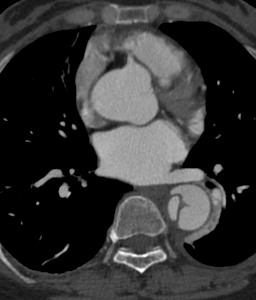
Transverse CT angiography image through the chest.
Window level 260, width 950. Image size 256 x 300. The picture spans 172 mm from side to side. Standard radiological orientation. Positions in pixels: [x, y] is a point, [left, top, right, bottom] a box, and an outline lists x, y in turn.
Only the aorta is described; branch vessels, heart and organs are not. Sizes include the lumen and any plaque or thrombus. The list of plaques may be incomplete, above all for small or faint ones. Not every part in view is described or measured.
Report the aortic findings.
[{"segment": "descending aorta", "location": "[162, 185, 209, 229]", "finding": "dissection", "size": "measuring 32 by 29 mm", "true lumen": "[172, 206], on the right side, near 370 HU", "false lumen": "[195, 212], along the left wall, about 340 HU", "non-calcified plaque or thrombus": "outline [166, 196, 169, 198, 168, 202, 163, 206, 162, 198], on the right side, about 30 HU"}]